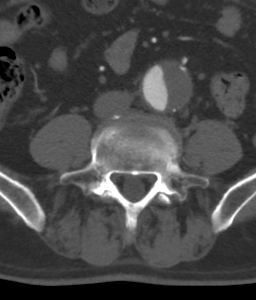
Transverse CT angiogram image through the abdomen.
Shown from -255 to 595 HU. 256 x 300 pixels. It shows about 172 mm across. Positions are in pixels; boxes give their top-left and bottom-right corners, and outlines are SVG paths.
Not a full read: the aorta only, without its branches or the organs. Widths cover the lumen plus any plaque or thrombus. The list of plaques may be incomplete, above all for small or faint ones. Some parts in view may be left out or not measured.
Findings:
Abdominal aorta outline M162 62H170L181 66L188 73L191 80L192 90L188 101L175 111L162 112L155 110L144 101L141 94L140 85L144 73L151 66Z: aneurysmal, about 35 mm across. Patent lumen: (x=155, y=90), on the right side, near 340 HU. Non-calcified wall material: outline M162 62H170L179 65L177 69L181 73L185 70L192 84V90L188 101L181 108L177 110L173 109L170 112L161 111L165 108L167 102V91L162 78L163 73L157 65Z, along the left wall.
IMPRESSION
Aneurysm of the abdominal aorta. Non-calcified plaque or thrombus.